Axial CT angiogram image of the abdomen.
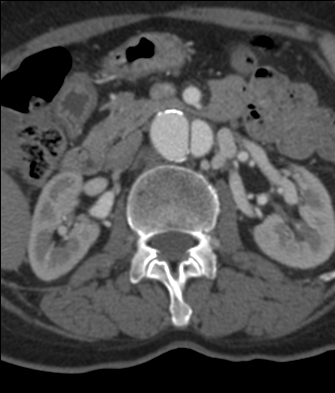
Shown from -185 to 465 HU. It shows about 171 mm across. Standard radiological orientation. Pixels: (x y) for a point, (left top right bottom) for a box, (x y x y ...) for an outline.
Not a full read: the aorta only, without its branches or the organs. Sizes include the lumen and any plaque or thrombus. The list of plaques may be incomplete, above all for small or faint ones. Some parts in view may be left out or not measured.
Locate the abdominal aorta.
Outline (164 109 181 110 187 119 205 122 210 127 213 136 210 148 202 154 190 155 184 160 170 160 162 156 152 142 151 124 155 118 155 112).
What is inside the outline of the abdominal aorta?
True lumen: outline (192 121 205 122 210 127 213 136 210 148 199 155 191 153), along the left wall, near 280 HU. False lumen: outline (163 114 182 115 188 121 188 144 181 155 162 155 152 142 151 124 156 117), on the right side, about 270 HU. Calcified plaque: (174 111), along the right anterior wall.
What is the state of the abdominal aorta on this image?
Dissection, with two lumens.
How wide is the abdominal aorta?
34 x 25 mm.